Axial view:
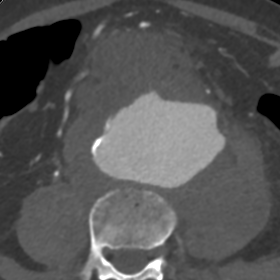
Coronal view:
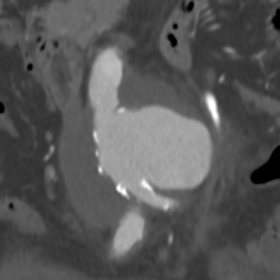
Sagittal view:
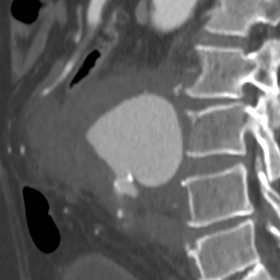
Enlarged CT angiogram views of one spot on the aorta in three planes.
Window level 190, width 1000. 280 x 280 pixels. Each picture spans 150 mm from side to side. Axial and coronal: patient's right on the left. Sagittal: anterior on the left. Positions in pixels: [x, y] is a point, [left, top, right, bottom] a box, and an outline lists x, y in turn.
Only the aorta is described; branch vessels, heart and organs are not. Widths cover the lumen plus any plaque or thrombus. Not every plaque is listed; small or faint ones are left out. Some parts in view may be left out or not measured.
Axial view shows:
Abdominal aorta outline [133, 78, 176, 85, 191, 93, 205, 93, 219, 104, 221, 117, 232, 135, 232, 143, 200, 182, 190, 188, 170, 192, 112, 181, 87, 156, 94, 103, 98, 96]: aneurysm, 77 x 59 mm. Patent lumen: outline [152, 91, 164, 101, 208, 106, 215, 112, 217, 131, 224, 137, 224, 145, 212, 159, 178, 186, 161, 187, 117, 178, 103, 172, 97, 164, 98, 153, 106, 144, 112, 125, 117, 123, 116, 115, 121, 110, 129, 113, 138, 98]. Non-calcified plaque or thrombus: [108, 105], on the right anterior side, near 30 HU. Calcified plaque: [97, 143], along the right wall.
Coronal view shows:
Abdominal aorta outline [124, 66, 137, 76, 163, 76, 173, 97, 188, 99, 188, 107, 213, 132, 215, 147, 228, 155, 221, 162, 222, 178, 191, 187, 185, 199, 113, 199, 99, 192, 92, 184, 98, 180, 92, 175, 96, 162, 85, 157, 84, 134, 70, 128, 92, 105, 93, 69]: aneurysmal dilatation, up to about 57 mm wide on this picture. Patent lumen: [160, 146]. Non-calcified plaque or thrombus: [85, 128]; [141, 91]. Calcified plaque: [95, 135]; [123, 191]; [146, 185].
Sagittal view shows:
Abdominal aorta outline [152, 0, 197, 0, 191, 13, 187, 15, 188, 18, 178, 26, 167, 30, 158, 29, 153, 24, 152, 10, 154, 5]: not aneurysmal, dissected or narrowed, cut off-center by this plane.
Abdominal aorta outline [115, 68, 168, 68, 176, 77, 160, 90, 184, 105, 175, 110, 187, 132, 186, 168, 177, 182, 154, 191, 80, 186, 86, 153, 73, 148, 86, 143, 67, 130, 80, 122, 63, 116, 78, 91, 97, 89]: aneurysm, cut off-center by this plane. Patent lumen: [142, 135]. Non-calcified plaque or thrombus: [113, 91]; [179, 173]. Calcified plaque: [130, 178].
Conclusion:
Aneurysm of the abdominal aorta. Calcified and non-calcified wall material.